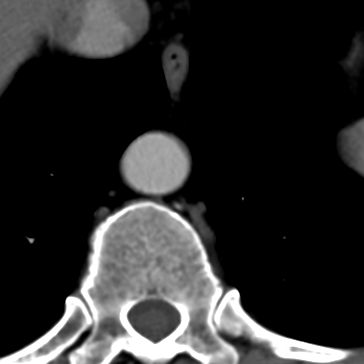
CT angiogram of the aorta, axial slice.
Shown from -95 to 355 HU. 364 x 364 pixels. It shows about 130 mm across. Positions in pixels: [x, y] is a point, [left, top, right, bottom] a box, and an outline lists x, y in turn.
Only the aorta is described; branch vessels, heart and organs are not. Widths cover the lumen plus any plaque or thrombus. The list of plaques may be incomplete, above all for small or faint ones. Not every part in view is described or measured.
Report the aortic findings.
Aorta [126, 134, 187, 191]: not aneurysmal, dissected or narrowed, 23 x 21 mm.